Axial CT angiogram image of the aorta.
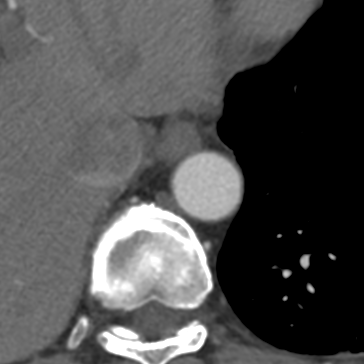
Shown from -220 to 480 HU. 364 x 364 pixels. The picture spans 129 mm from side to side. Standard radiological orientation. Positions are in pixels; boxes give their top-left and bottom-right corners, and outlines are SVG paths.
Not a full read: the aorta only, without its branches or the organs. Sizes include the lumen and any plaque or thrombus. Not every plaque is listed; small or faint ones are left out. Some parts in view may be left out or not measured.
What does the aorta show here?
Aorta: x1=176 y1=155 x2=237 y2=217
- finding: no aneurysm, dissection or stenosis
- size: about 22 mm across
- contrast-filled lumen: near 280 HU